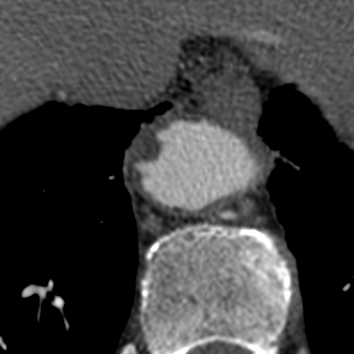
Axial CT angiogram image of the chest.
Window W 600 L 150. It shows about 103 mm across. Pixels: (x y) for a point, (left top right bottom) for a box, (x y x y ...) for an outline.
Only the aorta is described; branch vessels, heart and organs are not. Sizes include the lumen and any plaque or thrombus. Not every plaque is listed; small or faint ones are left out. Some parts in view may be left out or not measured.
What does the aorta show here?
Descending thoracic aorta (133 124 252 208): not aneurysmal, dissected or narrowed, short axis about 24 mm (oblique cut). Non-calcified wall material: (149 150), along the right wall, near -10 HU.